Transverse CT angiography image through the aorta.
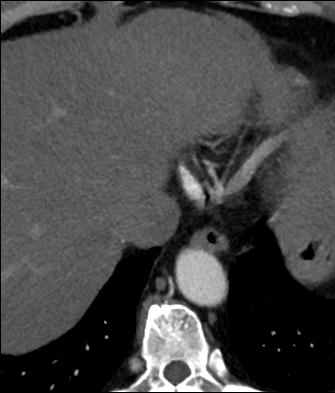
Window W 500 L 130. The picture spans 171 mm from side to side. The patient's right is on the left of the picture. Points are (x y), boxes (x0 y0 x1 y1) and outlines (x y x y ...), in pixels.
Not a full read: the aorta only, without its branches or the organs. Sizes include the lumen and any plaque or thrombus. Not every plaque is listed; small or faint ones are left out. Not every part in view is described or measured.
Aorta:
Aorta outline (186 250 202 250 210 254 220 266 224 278 224 290 223 295 216 303 200 304 188 298 179 287 177 261): single lumen, without aneurysm or stenosis, short axis about 23 mm (oblique cut).
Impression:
No aneurysm, dissection or stenosis here.